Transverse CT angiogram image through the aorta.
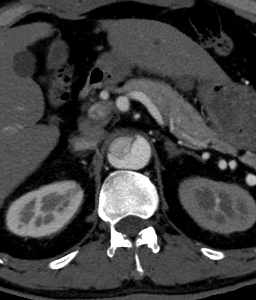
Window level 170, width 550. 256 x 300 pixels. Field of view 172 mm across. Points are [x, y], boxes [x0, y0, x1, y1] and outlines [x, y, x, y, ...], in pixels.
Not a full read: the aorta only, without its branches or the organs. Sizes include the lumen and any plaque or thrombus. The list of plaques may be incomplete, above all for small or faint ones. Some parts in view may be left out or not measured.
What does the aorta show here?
Aorta outline [136, 137, 142, 137, 149, 145, 150, 155, 146, 163, 139, 168, 121, 168, 114, 166, 108, 159, 108, 154, 114, 141, 120, 138, 133, 139]: dissection, measuring 30 by 21 mm. True lumen: outline [120, 138, 130, 138, 129, 146, 132, 148, 126, 155, 123, 154, 118, 156, 114, 154, 110, 161, 108, 159, 108, 154, 111, 153, 111, 145], along the right anterior wall. False lumen: outline [137, 138, 143, 138, 149, 145, 150, 155, 146, 163, 139, 168, 121, 168, 114, 166, 111, 163, 113, 157, 115, 155, 120, 159, 128, 155, 133, 148, 133, 142], along the left posterior wall, near 280 HU.